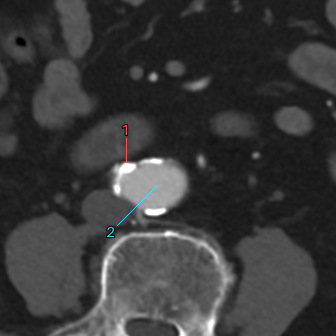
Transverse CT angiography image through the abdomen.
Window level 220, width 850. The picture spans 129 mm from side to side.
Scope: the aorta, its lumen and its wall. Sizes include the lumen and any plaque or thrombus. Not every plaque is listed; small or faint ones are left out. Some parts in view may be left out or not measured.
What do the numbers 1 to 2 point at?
1. Calcified plaque in the abdominal aorta.
2. Contrast-filled lumen of the abdominal aorta.
No aneurysm, dissection or stenosis here. Atherosclerosis, with aortic wall calcification.